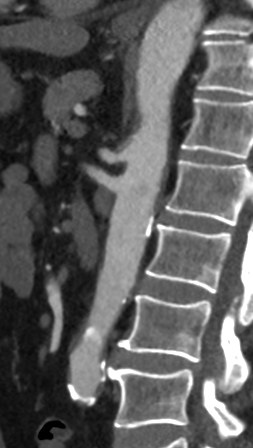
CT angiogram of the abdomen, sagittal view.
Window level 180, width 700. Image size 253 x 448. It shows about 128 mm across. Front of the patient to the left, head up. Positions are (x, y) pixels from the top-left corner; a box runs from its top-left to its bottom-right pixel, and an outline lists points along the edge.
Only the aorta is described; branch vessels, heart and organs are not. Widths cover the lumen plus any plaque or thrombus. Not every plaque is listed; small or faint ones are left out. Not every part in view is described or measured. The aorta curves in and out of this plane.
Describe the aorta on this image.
Aorta from the descending thoracic part to the abdominal part outline (164, 0) (199, 0) (201, 18) (168, 96) (163, 166) (168, 174) (152, 205) (132, 294) (106, 333) (103, 388) (92, 403) (81, 403) (67, 386) (69, 344) (85, 330) (80, 323) (95, 307) (99, 262) (117, 200) (113, 182) (128, 165) (119, 154) (142, 122) (137, 71) (143, 39): not aneurysmal, dissected or narrowed, up to about 24 mm wide on this picture. Non-calcified plaque or thrombus: (75, 343); (99, 389); (164, 173). Calcified plaque: (74, 395); (89, 331); (103, 364); (103, 378); (148, 231); (151, 218).